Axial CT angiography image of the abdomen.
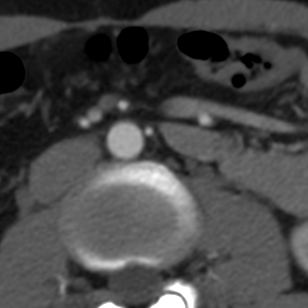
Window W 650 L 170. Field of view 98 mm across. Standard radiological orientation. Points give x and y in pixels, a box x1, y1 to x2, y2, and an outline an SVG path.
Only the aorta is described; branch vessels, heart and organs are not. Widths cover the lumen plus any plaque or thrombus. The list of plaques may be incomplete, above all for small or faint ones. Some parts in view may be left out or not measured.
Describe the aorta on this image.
Abdominal aorta x1=109 y1=124 x2=141 y2=157: unremarkable, measuring 11 by 10 mm.